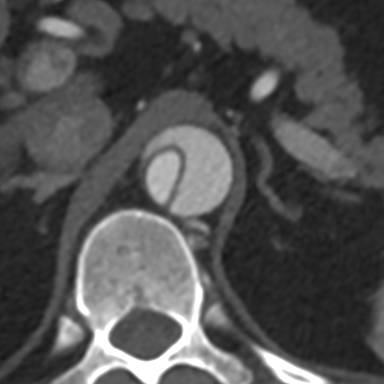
Transverse CT angiography image through the aorta.
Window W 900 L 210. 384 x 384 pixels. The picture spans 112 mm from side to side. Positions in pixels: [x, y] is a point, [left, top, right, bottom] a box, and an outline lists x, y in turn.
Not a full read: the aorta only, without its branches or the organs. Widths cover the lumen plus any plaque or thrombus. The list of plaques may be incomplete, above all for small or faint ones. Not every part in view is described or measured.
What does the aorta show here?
[{"segment": "aorta", "location": "[147, 128, 231, 215]", "finding": "dissection, with two lumens", "size": "26 x 25 mm", "true lumen": "outline [166, 151, 179, 157, 179, 170, 169, 196, 159, 203, 147, 186, 147, 168], on the right side", "false lumen": "[206, 175], along the left wall, near 330 HU"}]